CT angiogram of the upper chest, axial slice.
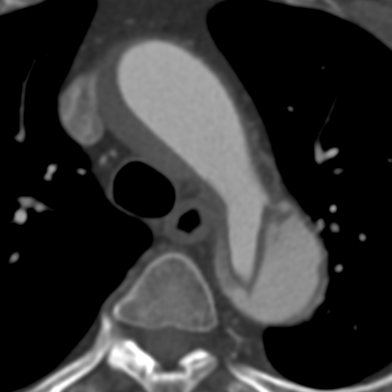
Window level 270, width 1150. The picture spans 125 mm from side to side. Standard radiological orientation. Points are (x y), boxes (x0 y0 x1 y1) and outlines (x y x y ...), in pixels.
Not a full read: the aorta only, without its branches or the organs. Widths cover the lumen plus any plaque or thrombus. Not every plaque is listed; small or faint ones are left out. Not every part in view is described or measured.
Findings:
Aortic arch outline (133 39 184 47 220 79 239 115 262 189 271 200 286 202 320 246 318 283 304 312 263 323 240 310 217 270 217 261 229 249 223 199 200 178 173 178 145 161 106 126 97 90 99 65 114 45): partly dissected, seen along its length, about 36 mm in width. True lumen: outline (152 39 184 47 199 58 220 79 239 115 260 182 253 188 262 222 259 229 249 230 258 233 251 275 235 271 227 236 235 230 227 228 223 199 122 98 116 71 120 56 131 45), near 420 HU. False lumen: (263 199); (284 206); (287 276). Non-calcified plaque or thrombus: (129 129).
Summary:
Dissection in part of the aortic arch.